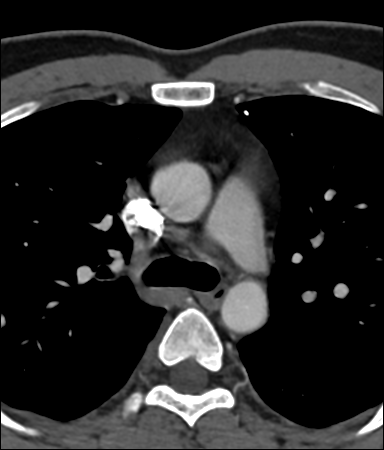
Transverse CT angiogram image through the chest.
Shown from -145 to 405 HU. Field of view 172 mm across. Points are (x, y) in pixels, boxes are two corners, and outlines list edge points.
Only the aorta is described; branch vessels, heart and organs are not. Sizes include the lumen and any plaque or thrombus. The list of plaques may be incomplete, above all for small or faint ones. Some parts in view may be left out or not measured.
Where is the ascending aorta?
Outline (180, 162) (198, 165) (207, 175) (209, 182) (209, 200) (200, 213) (188, 221) (176, 221) (163, 213) (152, 193) (153, 177) (160, 170).
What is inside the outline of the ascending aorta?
Lumen: about 210 HU.
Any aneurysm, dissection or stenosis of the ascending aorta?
Normal.
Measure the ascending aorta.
Measuring 27 by 26 mm.
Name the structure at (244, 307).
Lumen of the descending aorta.
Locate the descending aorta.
Outline (240, 284) (256, 284) (264, 297) (263, 317) (255, 326) (248, 329) (234, 329) (224, 320) (222, 314) (228, 294).
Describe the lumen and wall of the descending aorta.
Lumen: about 220 HU.
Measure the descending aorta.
22 x 19 mm.
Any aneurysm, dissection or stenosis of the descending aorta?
Normal.